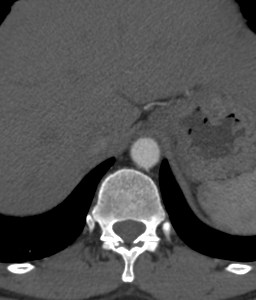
Transverse CT angiogram image through the aorta.
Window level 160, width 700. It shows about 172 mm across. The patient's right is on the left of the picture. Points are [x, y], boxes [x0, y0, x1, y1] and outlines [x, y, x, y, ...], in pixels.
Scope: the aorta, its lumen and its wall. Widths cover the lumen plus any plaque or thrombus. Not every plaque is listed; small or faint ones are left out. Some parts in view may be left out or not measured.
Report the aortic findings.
Aorta outline [140, 138, 149, 138, 153, 140, 158, 148, 157, 160, 151, 166, 140, 166, 132, 157, 132, 146]: no aneurysm, dissection or stenosis, 20 x 19 mm. Lumen: near 260 HU.